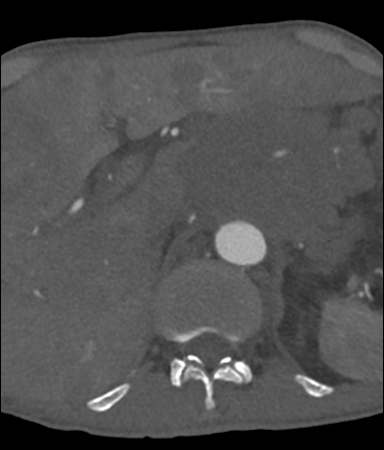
Axial CT angiogram image of the aorta.
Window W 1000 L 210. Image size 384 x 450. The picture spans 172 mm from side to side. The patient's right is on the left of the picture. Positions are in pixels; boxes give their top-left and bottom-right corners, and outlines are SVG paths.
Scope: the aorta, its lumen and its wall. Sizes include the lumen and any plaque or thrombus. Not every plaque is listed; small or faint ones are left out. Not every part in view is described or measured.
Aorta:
Aorta outline M231 222H245L261 234L264 254L259 261L238 264L219 254L216 248V234L224 225Z: no aneurysm, dissection or stenosis, 23 x 19 mm. Contrast-filled lumen: near 380 HU.
Summary:
No aneurysm, dissection or stenosis here.